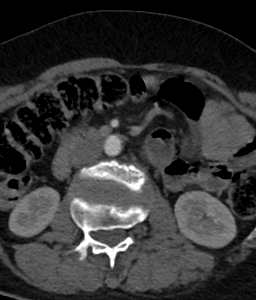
Axial CT angiogram image of the abdomen.
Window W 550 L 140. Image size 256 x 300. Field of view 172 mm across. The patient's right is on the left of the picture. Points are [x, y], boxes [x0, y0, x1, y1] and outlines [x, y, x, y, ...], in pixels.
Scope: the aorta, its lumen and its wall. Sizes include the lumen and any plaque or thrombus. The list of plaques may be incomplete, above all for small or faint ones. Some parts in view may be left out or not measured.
FINDINGS
Abdominal aorta [105, 136, 119, 154]: single lumen, without aneurysm or stenosis, about 10 mm wide, cut at a slant. Contrast-filled lumen: near 220 HU.
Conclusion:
No aneurysm, dissection or stenosis here.